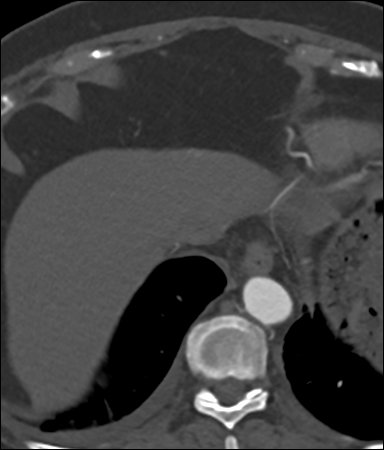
Transverse CT angiogram image through the aorta.
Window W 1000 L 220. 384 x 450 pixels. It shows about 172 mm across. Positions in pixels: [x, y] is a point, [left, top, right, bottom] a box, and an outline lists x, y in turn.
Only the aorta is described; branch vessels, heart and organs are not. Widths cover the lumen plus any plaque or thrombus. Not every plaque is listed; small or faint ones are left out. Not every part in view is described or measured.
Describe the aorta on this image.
Aorta outline [254, 276, 272, 279, 287, 291, 291, 300, 291, 311, 283, 321, 264, 324, 245, 310, 243, 288]: normal, about 19 mm wide, cut at a slant.